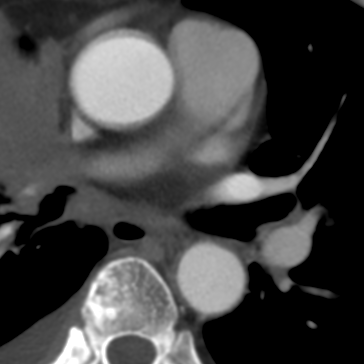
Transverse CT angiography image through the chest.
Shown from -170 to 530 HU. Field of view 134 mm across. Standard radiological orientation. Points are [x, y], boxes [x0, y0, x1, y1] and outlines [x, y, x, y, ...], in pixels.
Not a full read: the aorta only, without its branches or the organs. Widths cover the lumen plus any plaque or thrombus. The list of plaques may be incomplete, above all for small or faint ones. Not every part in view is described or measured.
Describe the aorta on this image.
Ascending aorta [72, 35, 173, 123]: slightly wide (borderline), with no dissection or stenosis, diameter about 35 mm.
Descending aorta [179, 245, 242, 311]: not aneurysmal, dissected or narrowed, diameter about 24 mm.